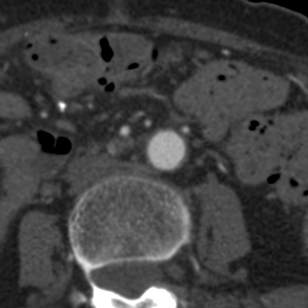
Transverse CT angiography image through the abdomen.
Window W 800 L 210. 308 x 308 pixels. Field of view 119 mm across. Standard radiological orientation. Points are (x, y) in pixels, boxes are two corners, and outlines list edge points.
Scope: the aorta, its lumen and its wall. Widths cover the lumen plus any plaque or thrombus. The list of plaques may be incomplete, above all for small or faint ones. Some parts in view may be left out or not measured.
Findings:
Abdominal aorta (148, 132)-(187, 169): not aneurysmal, dissected or narrowed, about 15 mm across.
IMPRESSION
No aneurysm, dissection or stenosis here.